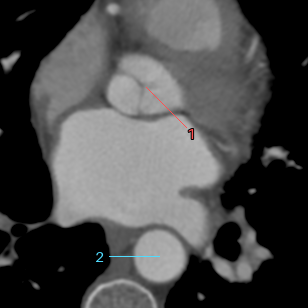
Axial CT angiography image of the chest.
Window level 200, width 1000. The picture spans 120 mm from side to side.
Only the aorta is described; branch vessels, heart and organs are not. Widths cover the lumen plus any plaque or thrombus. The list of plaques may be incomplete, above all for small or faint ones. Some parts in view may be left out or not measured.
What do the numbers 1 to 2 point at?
1. Contrast-filled lumen of the proximal ascending aorta.
2. Contrast-filled lumen of the descending aorta.
Normal aorta here.